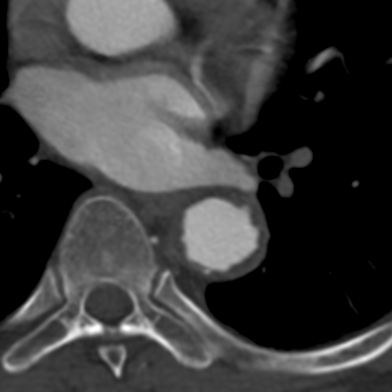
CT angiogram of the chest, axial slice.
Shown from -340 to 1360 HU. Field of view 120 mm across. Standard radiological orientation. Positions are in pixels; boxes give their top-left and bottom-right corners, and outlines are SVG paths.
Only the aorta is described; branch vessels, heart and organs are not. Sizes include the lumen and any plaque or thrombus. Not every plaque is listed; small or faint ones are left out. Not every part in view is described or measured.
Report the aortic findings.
Descending thoracic aorta: x1=172 y1=192 x2=266 y2=277
- finding: no aneurysm, dissection or stenosis
- size: diameter about 28 mm
- contrast-filled lumen: (x=217, y=234), near 780 HU
- non-calcified plaque or thrombus: outline M177 225L182 231L180 241L185 259L200 268L197 274L183 265L172 245V229Z, on the right side; (x=237, y=200), on the anterior side; outline M255 212L266 230L262 258L243 275L215 277V271L221 274L229 271L258 248L260 232L252 222Z, on the left posterior side